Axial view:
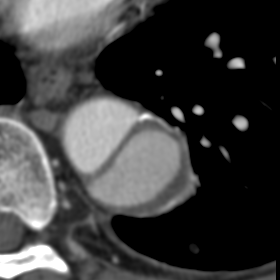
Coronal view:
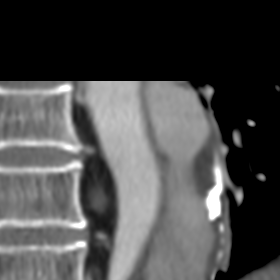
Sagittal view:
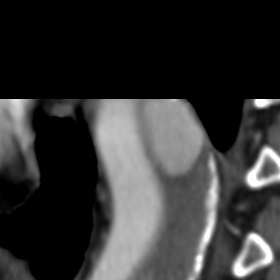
CT angiography close-ups of the aorta: axial, coronal and sagittal.
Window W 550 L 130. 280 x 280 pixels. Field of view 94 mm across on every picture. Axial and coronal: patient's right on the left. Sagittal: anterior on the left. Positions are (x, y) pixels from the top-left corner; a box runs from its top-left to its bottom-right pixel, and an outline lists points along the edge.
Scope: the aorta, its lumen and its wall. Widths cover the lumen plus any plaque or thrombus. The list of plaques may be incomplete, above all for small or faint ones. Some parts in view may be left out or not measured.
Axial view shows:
Descending aorta outline (99, 96) (118, 98) (162, 120) (182, 144) (186, 154) (186, 179) (168, 207) (154, 211) (116, 209) (90, 195) (86, 176) (72, 165) (64, 149) (62, 125) (79, 104): dissection, about 33 mm wide, cut at a slant. True lumen: outline (99, 96) (118, 98) (134, 108) (129, 114) (131, 130) (89, 175) (84, 175) (72, 165) (64, 149) (62, 125) (79, 104), on the right anterior side, about 260 HU. False lumen: outline (146, 128) (162, 130) (180, 144) (180, 165) (174, 177) (153, 199) (138, 205) (117, 208) (94, 199) (88, 191) (90, 182) (114, 162) (116, 154) (132, 136), on the left posterior side, near 180 HU. Non-calcified wall material: (175, 185), on the left posterior side, near 30 HU.
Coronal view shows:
Descending aorta outline (81, 81) (184, 81) (197, 94) (206, 119) (217, 127) (217, 157) (225, 191) (222, 201) (225, 241) (220, 250) (219, 267) (212, 279) (109, 279) (119, 215) (117, 187) (91, 113) (81, 103): dissection, with two lumens, greatest width here about 37 mm. True lumen: (126, 146). False lumen: (180, 133), about 150 HU. Non-calcified wall material: (139, 272); (203, 172). Calcified plaque: (213, 199).
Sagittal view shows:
Descending aorta outline (101, 99) (180, 99) (203, 130) (203, 146) (209, 149) (215, 161) (219, 202) (213, 236) (198, 279) (89, 279) (113, 221) (111, 186) (95, 143) (95, 119): dissected, with a true and a false lumen, up to about 36 mm wide on this picture. True lumen: (134, 202). False lumen: (174, 136), about 180 HU. Non-calcified wall material: (183, 219). Calcified plaque: (199, 258).
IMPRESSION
Dissection of the descending aorta. Aortic wall calcification.